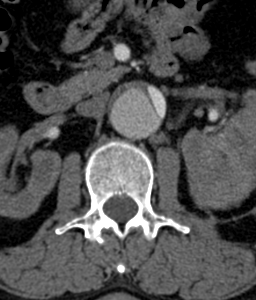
Axial CT angiography image of the abdomen.
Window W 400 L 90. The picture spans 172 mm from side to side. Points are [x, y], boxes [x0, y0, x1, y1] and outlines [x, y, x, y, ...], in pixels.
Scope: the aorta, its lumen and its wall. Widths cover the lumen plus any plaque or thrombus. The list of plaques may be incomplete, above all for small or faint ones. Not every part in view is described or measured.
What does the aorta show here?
Abdominal aorta [110, 81, 165, 138]: dissected, with a true and a false lumen, diameter about 38 mm. True lumen: outline [148, 86, 157, 89, 164, 98, 165, 111, 163, 117, 159, 115, 149, 97], on the left anterior side. False lumen: outline [131, 88, 138, 88, 141, 90, 148, 99, 153, 113, 160, 119, 157, 128, 145, 137, 141, 136, 137, 138, 135, 136, 126, 136, 116, 129, 111, 120, 114, 103], near 120 HU. Non-calcified wall material: outline [131, 81, 147, 83, 148, 85, 146, 88, 148, 95, 147, 96, 138, 87, 131, 87, 115, 100, 111, 108, 110, 102, 114, 92, 121, 85], along the right anterior wall.